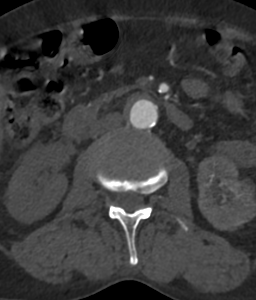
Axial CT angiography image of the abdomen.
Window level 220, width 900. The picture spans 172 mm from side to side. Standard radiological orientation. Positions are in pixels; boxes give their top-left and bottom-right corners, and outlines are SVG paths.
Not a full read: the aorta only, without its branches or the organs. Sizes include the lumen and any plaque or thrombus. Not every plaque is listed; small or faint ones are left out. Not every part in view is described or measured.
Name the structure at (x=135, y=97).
Non-calcified wall material in the abdominal aorta.
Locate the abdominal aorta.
x1=124 y1=91 x2=159 y2=128.
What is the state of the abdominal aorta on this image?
No aneurysm, dissection or stenosis.
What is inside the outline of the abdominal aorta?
Lumen: outline M139 100H146L155 105L157 117L149 127H136L130 120L131 109Z, on the left posterior side, near 360 HU. Non-calcified wall material: (x=135, y=97), along the right anterior wall. Wall calcification: (x=152, y=124), along the left posterior wall.
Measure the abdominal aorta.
Diameter about 25 mm.